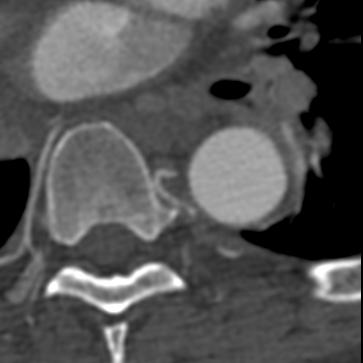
CT angiography of the chest, axial slice.
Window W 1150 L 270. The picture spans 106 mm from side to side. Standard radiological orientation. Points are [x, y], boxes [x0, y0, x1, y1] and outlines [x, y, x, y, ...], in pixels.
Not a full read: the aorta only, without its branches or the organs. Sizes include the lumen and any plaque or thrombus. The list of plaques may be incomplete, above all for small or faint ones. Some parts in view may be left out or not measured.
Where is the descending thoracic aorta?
Outline [234, 129, 271, 133, 295, 157, 295, 194, 272, 217, 244, 222, 221, 220, 207, 211, 192, 191, 192, 164, 199, 150, 213, 136].
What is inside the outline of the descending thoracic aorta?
Patent lumen: about 420 HU. Non-calcified wall material: outline [264, 133, 276, 136, 293, 153, 297, 164, 295, 194, 272, 217, 265, 213, 284, 190, 284, 173, 280, 157, 264, 139], along the left wall, about 90 HU.
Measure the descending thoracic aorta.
About 29 mm across.
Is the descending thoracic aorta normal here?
Single lumen, without aneurysm or stenosis.